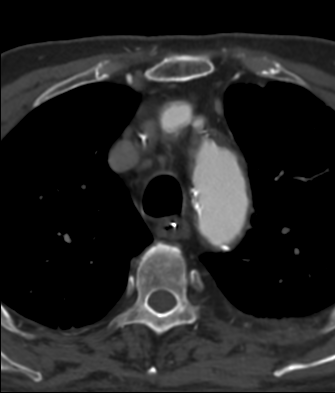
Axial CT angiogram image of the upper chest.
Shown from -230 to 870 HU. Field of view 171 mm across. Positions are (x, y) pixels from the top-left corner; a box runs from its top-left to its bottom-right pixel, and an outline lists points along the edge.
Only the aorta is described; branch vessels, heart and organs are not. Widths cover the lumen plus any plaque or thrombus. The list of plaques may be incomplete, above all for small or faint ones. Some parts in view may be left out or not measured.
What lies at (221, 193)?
Patent lumen of the aortic arch.
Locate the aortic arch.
Outline (198, 126) (205, 126) (223, 135) (236, 149) (243, 165) (245, 193) (248, 198) (244, 229) (240, 240) (225, 251) (208, 248) (200, 240) (197, 230) (198, 215) (191, 200) (193, 170) (189, 162) (189, 149).
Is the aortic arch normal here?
Single lumen, without aneurysm or stenosis.
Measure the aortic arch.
Cut lengthwise, about 28 mm wide.
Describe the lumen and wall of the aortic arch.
Patent lumen: outline (205, 137) (236, 156) (248, 198) (240, 233) (232, 241) (217, 247) (198, 230) (202, 202) (197, 197) (199, 191) (194, 188) (193, 171) (195, 156), near 480 HU. Non-calcified wall material: outline (202, 134) (204, 137) (194, 156) (194, 166) (191, 167) (189, 162) (190, 145) (195, 138); outline (208, 132) (223, 135) (237, 153) (235, 154) (226, 147) (220, 147) (212, 139) (208, 139). Wall calcification: (195, 193); (197, 206); (225, 247).